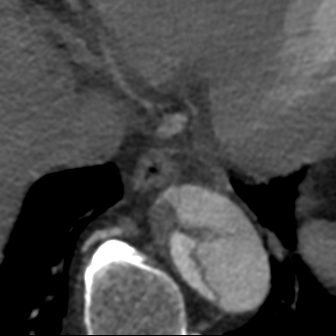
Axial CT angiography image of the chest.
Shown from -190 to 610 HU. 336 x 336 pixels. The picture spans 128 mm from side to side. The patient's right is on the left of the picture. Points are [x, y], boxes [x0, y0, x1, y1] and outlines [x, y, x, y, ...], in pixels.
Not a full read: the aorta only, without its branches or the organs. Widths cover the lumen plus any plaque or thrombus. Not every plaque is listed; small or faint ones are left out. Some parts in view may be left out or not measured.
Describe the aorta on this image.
Descending thoracic aorta: [151, 186, 268, 310]
- finding: dissection
- size: short axis about 33 mm (oblique cut)
- true lumen: outline [174, 232, 195, 241, 195, 247, 190, 250, 188, 257, 199, 269, 201, 280, 213, 292, 212, 299, 193, 287, 173, 262, 170, 237], on the right posterior side
- false lumen: outline [181, 186, 195, 186, 224, 197, 249, 224, 248, 234, 257, 237, 266, 255, 268, 280, 253, 307, 227, 310, 219, 302, 221, 296, 209, 286, 207, 260, 198, 255, 198, 248, 235, 234, 221, 234, 204, 224, 187, 226, 179, 211, 166, 202, 166, 192], on the left side, about 260 HU
- non-calcified plaque or thrombus: [164, 221], on the right anterior side